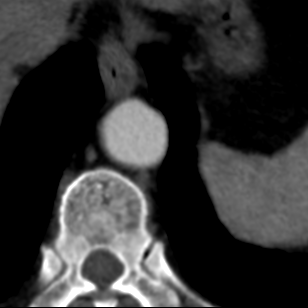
CT angiography of the chest, axial slice.
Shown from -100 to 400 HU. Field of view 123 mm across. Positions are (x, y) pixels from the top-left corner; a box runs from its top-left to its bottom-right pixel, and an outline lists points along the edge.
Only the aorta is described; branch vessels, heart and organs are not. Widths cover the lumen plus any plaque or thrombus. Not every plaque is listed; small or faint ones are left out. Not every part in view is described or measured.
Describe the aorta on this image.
Descending aorta: outline (126, 103) (138, 103) (163, 123) (163, 149) (153, 161) (133, 163) (121, 159) (107, 145) (107, 120)
- finding: single lumen, without aneurysm or stenosis
- size: about 24 mm across